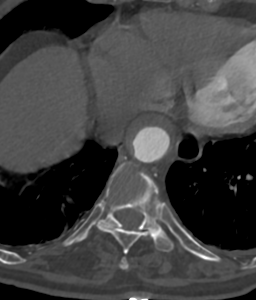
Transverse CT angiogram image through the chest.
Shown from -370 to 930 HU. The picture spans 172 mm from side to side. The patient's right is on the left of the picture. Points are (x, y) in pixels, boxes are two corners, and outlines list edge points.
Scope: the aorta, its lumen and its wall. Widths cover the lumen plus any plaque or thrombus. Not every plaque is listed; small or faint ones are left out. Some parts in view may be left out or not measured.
FINDINGS
Descending aorta outline (145, 113) (166, 116) (172, 123) (175, 133) (171, 149) (160, 158) (150, 162) (141, 161) (131, 155) (126, 146) (126, 133) (130, 124) (137, 116): mild dilatation, about 33 mm across. Patent lumen: outline (145, 127) (161, 128) (166, 132) (169, 138) (169, 144) (165, 153) (160, 158) (150, 162) (144, 162) (142, 158) (135, 157) (135, 151) (132, 144) (137, 133), along the posterior wall, about 510 HU. Non-calcified wall material: (150, 120), along the anterior wall.
IMPRESSION
Mild dilatation of the descending aorta. Atherosclerosis, with non-calcified plaque or thrombus.